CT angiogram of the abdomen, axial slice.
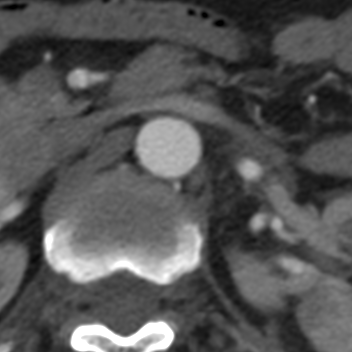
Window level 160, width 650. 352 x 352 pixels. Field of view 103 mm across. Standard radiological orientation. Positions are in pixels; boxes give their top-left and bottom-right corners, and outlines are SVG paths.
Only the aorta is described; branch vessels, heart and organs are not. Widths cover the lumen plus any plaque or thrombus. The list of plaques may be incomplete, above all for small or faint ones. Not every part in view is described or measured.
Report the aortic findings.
Abdominal aorta x1=138 y1=119 x2=197 y2=175: normal, about 17 mm across. Contrast-filled lumen: about 280 HU.